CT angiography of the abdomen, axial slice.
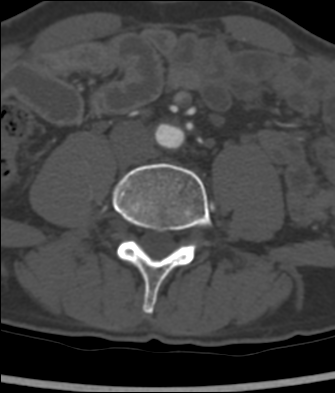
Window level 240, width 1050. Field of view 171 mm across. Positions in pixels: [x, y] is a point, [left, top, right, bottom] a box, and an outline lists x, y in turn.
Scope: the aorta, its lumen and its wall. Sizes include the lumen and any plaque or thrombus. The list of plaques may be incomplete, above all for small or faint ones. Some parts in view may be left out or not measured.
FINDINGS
Abdominal aorta [156, 124, 182, 147]: single lumen, without aneurysm or stenosis, about 12 mm wide, cut at a slant.
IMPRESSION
No aneurysm, dissection or stenosis here.